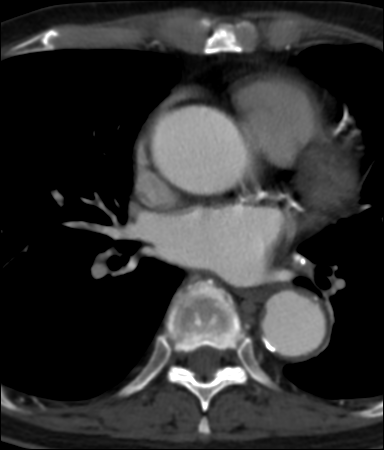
Transverse CT angiogram image through the chest.
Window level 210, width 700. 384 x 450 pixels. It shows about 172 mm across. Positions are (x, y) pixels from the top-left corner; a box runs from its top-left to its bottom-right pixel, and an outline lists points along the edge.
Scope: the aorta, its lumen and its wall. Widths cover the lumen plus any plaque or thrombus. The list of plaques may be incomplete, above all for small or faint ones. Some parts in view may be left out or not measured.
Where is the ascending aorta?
(153, 108)-(246, 192).
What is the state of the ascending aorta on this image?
Slightly wide (borderline), with no dissection or stenosis.
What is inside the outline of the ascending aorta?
Lumen: about 300 HU.
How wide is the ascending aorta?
About 37 mm wide, cut at a slant.
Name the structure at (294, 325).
Lumen of the descending thoracic aorta.
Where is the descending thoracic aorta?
(260, 288)-(329, 356).
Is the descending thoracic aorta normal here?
Wider than usual; no dissection or stenosis.
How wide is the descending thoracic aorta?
Measuring 32 by 31 mm.
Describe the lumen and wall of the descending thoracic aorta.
Lumen: outline (286, 292) (296, 294) (317, 305) (323, 318) (323, 335) (320, 341) (311, 350) (299, 354) (285, 354) (277, 350) (264, 330) (264, 321) (269, 309) (267, 303) (274, 296), about 290 HU. Non-calcified plaque or thrombus: (303, 293), on the anterior side. Calcified plaque: (268, 346), on the right posterior side.